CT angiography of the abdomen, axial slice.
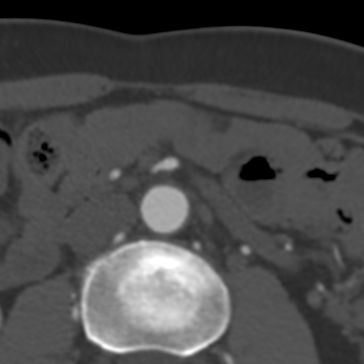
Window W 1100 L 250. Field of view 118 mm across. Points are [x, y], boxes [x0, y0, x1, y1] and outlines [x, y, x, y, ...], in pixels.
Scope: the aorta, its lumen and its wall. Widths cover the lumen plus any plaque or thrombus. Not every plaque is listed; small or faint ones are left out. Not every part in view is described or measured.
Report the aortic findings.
Abdominal aorta: outline [158, 185, 175, 187, 188, 202, 184, 222, 173, 231, 154, 231, 141, 216, 145, 194]
- finding: no aneurysm, dissection or stenosis
- size: measuring 16 by 15 mm